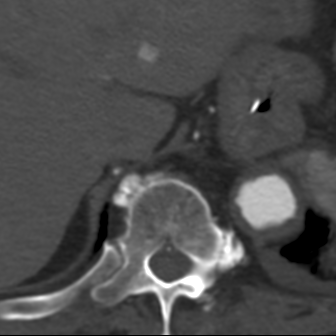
Transverse CT angiogram image through the aorta.
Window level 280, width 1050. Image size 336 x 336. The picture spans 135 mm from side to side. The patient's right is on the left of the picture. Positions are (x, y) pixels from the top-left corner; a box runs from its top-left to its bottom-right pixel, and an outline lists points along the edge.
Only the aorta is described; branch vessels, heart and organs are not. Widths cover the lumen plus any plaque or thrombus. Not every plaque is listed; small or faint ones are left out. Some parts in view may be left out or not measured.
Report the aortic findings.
[{"segment": "aorta", "location": "(234, 169)-(300, 238)", "finding": "single lumen, without aneurysm or stenosis", "size": "about 28 mm across", "patent lumen": "outline (266, 176) (279, 177) (288, 186) (295, 201) (295, 209) (293, 215) (278, 223) (254, 226) (242, 214) (236, 199) (244, 184), near 530 HU", "non-calcified plaque or thrombus": "outline (252, 169) (275, 169) (285, 174) (291, 185) (276, 175) (259, 176) (256, 180) (244, 183) (235, 198) (234, 187) (239, 177), on the anterior side; outline (235, 202) (240, 206) (241, 214) (254, 227) (284, 221) (294, 215) (297, 204) (300, 206) (300, 219) (288, 235) (281, 238) (259, 238) (242, 228) (234, 211), along the posterior wall"}]